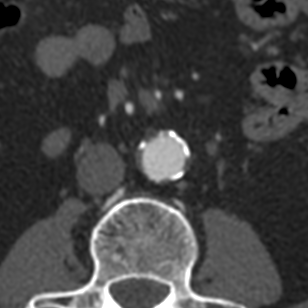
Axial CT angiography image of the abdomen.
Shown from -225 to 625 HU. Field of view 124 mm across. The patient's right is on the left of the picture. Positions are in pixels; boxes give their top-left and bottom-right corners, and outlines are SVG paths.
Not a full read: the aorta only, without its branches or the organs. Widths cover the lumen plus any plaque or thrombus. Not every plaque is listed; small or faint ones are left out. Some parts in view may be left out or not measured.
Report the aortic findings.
Abdominal aorta outline M149 132L180 137L186 143L189 165L181 176H164L159 180H152L148 176L138 158V146L142 137Z: single lumen, without aneurysm or stenosis, measuring 22 by 19 mm. Contrast-filled lumen: (x=163, y=157), about 380 HU. Non-calcified plaque or thrombus: (x=153, y=135), on the right anterior side; (x=186, y=162), on the left side. Calcified plaque: (x=142, y=145), on the right anterior side; (x=179, y=174), along the left posterior wall; (x=186, y=150), along the left anterior wall.